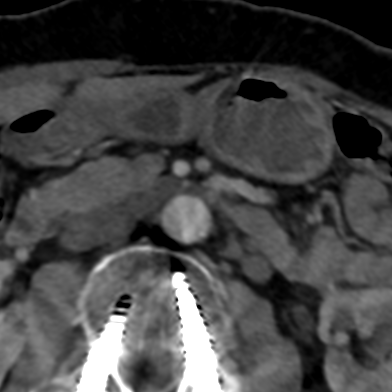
Axial CT angiogram image of the abdomen.
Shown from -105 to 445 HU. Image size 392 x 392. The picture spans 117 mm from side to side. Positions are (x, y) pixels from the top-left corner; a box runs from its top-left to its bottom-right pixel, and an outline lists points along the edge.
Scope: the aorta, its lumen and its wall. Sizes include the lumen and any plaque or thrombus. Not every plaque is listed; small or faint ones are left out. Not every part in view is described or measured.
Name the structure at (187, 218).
Patent lumen of the abdominal aorta.
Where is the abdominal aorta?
(166, 198)-(207, 240).
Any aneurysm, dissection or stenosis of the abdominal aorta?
Not aneurysmal, dissected or narrowed.
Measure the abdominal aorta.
About 13 mm across.
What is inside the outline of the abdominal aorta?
Patent lumen: about 210 HU.